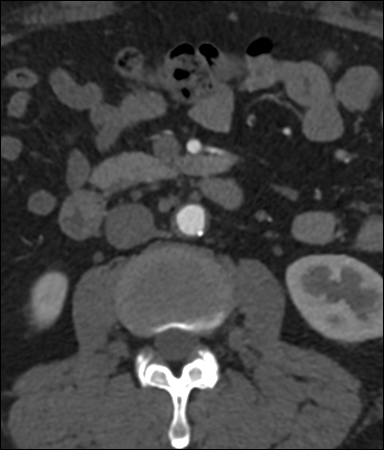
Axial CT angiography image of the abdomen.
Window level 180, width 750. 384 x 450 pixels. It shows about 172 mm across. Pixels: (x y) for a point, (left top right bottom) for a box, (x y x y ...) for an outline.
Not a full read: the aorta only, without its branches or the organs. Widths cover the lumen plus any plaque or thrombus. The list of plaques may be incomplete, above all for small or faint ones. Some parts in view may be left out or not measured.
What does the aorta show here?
Abdominal aorta: (173 206 209 237)
- finding: not aneurysmal, dissected or narrowed
- size: 17 x 14 mm
- lumen: (190 219)
- wall calcification: (200 233), along the left posterior wall